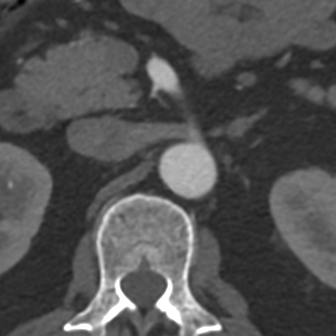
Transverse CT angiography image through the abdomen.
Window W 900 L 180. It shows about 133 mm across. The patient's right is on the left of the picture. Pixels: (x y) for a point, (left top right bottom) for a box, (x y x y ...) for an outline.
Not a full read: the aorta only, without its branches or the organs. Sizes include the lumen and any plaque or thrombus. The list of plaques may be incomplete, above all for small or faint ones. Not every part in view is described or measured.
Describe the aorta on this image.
[{"segment": "abdominal aorta", "location": "outline (181 144 201 144 214 164 212 185 195 197 175 192 161 175 162 156 171 147)", "finding": "normal", "size": "about 22 mm across", "lumen": "about 350 HU"}]